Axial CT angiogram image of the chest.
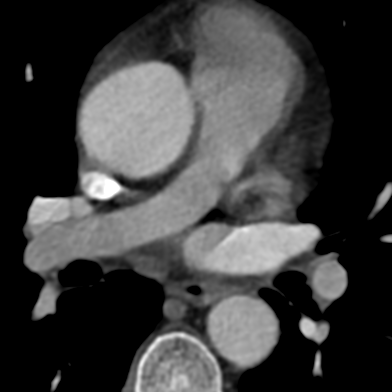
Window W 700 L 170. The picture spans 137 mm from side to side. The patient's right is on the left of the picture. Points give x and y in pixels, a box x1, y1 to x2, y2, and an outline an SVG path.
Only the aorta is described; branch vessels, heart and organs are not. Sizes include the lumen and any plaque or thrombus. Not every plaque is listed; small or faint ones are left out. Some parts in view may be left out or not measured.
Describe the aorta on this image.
[{"segment": "proximal ascending aorta", "location": "x1=81 y1=64 x2=192 y2=175", "finding": "borderline in width, below aneurysm size; no dissection or stenosis", "size": "about 39 mm across", "patent lumen": "near 290 HU"},
{"segment": "descending aorta", "location": "x1=208 y1=297 x2=275 y2=363", "finding": "single lumen, without aneurysm or stenosis", "size": "diameter about 23 mm", "patent lumen": "near 270 HU"}]